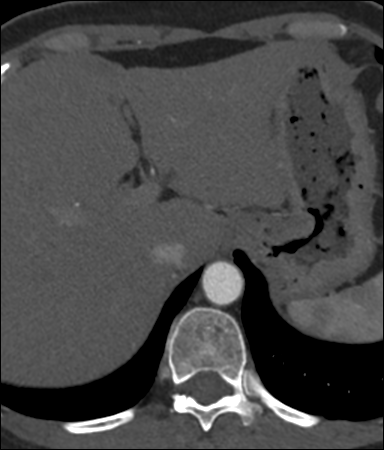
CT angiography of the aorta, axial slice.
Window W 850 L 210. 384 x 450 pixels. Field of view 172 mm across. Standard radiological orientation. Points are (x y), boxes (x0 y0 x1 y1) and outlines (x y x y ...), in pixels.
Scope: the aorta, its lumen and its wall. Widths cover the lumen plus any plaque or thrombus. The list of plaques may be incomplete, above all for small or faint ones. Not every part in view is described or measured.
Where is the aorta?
(203 263 240 303).
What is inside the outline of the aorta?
Patent lumen: near 380 HU.
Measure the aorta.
Measuring 19 by 17 mm.
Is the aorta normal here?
Single lumen, without aneurysm or stenosis.